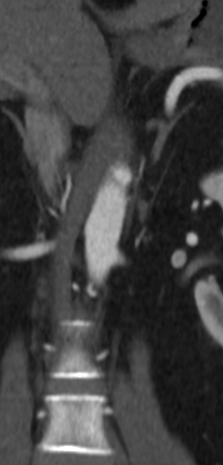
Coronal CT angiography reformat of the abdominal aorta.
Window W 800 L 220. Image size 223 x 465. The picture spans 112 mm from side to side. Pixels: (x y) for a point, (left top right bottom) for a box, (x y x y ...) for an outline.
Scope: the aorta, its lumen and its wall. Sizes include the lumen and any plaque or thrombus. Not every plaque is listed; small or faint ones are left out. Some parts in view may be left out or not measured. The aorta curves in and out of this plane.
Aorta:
Abdominal aorta (85 166 131 280): normal, greatest width here about 17 mm.
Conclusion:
Normal aorta here.